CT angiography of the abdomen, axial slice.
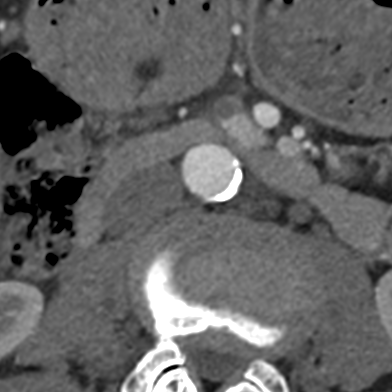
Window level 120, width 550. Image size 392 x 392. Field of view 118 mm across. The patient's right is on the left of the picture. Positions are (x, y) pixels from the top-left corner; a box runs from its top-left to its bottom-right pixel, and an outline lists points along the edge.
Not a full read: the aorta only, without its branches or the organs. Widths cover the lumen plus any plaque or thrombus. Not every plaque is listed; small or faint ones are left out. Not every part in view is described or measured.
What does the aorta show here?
Abdominal aorta (185, 145)-(240, 200): not aneurysmal, dissected or narrowed, 19 x 16 mm. Lumen: outline (202, 145) (232, 152) (233, 175) (223, 189) (207, 196) (185, 181) (185, 157). Calcified plaque: (228, 194), along the left posterior wall.